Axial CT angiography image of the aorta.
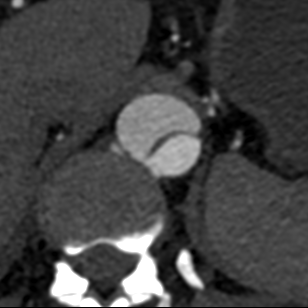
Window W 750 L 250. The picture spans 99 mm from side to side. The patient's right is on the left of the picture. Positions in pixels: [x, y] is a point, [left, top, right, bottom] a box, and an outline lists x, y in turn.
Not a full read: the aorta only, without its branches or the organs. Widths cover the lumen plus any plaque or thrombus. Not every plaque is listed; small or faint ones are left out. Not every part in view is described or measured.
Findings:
Aorta [118, 93, 200, 176]: dissection, with two lumens, measuring 29 by 25 mm. True lumen: [176, 155], along the left posterior wall, near 380 HU. False lumen: outline [152, 93, 172, 95, 182, 106, 171, 131, 154, 142, 148, 161, 143, 163, 122, 148, 118, 140, 118, 118, 132, 100], along the right anterior wall, about 290 HU.
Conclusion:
Dissection of the aorta.